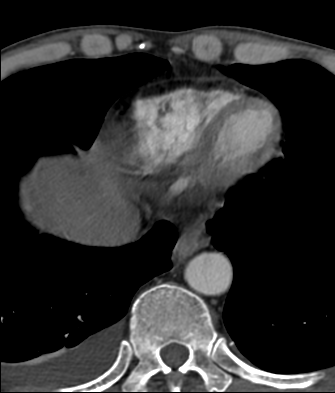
Transverse CT angiogram image through the aorta.
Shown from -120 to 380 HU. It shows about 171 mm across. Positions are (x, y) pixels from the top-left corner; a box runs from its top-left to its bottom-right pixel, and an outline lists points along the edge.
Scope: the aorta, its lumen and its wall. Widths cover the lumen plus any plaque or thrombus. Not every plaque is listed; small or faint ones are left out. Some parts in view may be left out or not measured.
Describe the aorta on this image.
[{"segment": "aorta", "location": "(187, 254)-(230, 292)", "finding": "single lumen, without aneurysm or stenosis", "size": "23 x 20 mm"}]